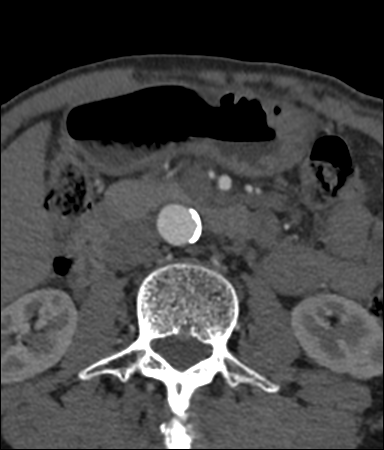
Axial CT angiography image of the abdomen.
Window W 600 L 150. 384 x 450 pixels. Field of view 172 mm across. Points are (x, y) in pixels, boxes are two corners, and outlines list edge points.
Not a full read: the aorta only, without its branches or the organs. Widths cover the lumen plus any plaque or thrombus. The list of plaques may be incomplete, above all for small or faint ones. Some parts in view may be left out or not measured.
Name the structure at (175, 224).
Contrast-filled lumen of the abdominal aorta.
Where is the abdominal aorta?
Outline (168, 206) (181, 206) (200, 216) (200, 231) (192, 242) (174, 243) (162, 236) (158, 219) (161, 211).
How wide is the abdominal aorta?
Measuring 20 by 17 mm.
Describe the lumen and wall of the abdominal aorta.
Contrast-filled lumen: near 230 HU. Wall calcification: (196, 236), along the left wall.
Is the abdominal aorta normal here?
Single lumen, without aneurysm or stenosis.